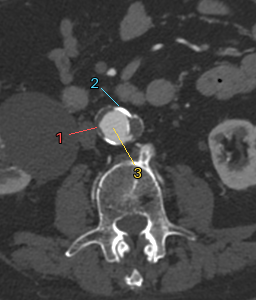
Transverse CT angiogram image through the abdomen.
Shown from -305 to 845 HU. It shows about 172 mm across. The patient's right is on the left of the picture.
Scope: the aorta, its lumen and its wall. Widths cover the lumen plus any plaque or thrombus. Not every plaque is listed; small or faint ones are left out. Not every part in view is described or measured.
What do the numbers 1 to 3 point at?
1. Non-calcified wall material in the abdominal aorta.
2. Wall calcification in the abdominal aorta.
3. Contrast-filled lumen of the abdominal aorta.
Aneurysm of the abdominal aorta. Calcified plaque and non-calcified plaque or thrombus.